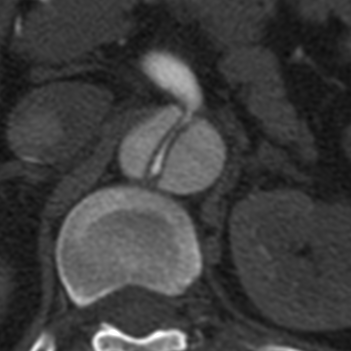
CT angiogram of the abdomen, axial slice.
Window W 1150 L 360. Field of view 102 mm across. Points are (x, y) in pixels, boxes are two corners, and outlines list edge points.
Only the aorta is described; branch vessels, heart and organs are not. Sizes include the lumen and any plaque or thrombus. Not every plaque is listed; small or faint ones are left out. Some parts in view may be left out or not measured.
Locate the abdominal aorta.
(120, 100)-(225, 194).
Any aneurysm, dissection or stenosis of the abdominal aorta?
Dissected, with a true and a false lumen.
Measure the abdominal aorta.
Measuring 30 by 26 mm.
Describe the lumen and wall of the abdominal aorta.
True lumen: outline (163, 141) (168, 144) (167, 166) (163, 173) (152, 176) (152, 156), on the right posterior side; outline (184, 100) (198, 104) (193, 112) (195, 119) (190, 127) (176, 127) (178, 114) (187, 108), on the anterior side. False lumen: outline (169, 105) (178, 105) (181, 110) (160, 136) (142, 180) (132, 180) (120, 166) (122, 140) (137, 121), along the right wall; outline (198, 118) (206, 119) (225, 145) (223, 170) (199, 191) (166, 191) (159, 187) (159, 179) (177, 150) (175, 145), along the left posterior wall.